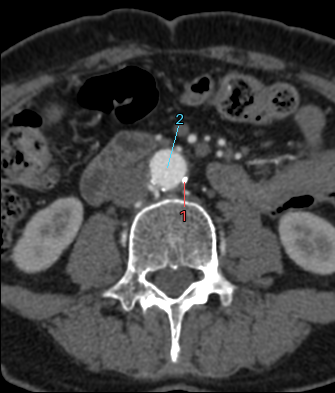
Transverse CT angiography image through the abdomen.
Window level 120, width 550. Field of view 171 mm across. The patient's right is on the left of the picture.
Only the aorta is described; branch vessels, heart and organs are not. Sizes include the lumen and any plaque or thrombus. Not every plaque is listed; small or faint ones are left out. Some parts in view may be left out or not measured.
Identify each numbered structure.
1. Wall calcification in the abdominal aorta.
2. Patent lumen of the abdominal aorta.
No aneurysm, dissection or stenosis here. Aortic wall calcification.